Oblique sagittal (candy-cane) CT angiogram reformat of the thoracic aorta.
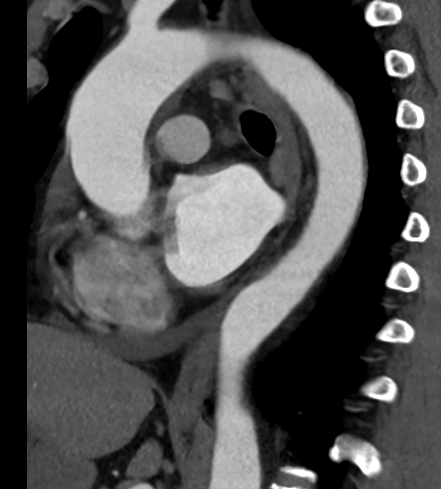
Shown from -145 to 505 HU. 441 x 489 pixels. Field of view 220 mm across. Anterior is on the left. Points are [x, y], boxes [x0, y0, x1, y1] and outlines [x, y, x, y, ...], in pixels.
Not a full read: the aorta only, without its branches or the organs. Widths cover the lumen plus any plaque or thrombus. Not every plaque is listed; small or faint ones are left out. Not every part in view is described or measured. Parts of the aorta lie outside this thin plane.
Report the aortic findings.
Aorta from the ascending part to the arch outline [139, 0, 159, 14, 155, 25, 160, 30, 196, 32, 218, 45, 218, 51, 186, 77, 152, 113, 142, 136, 141, 148, 141, 165, 148, 175, 146, 196, 132, 215, 118, 215, 98, 205, 75, 174, 67, 124, 77, 92, 98, 64, 124, 40, 130, 30, 132, 10]: mildly dilated in the arch, up to about 38 mm wide on this picture.
Aorta from the arch to the diaphragm [211, 41, 366, 488]: no aneurysm, dissection or stenosis, only partly in this plane. Non-calcified plaque or thrombus: outline [238, 400, 246, 400, 251, 404, 252, 409, 243, 410, 239, 407]; outline [317, 276, 319, 277, 318, 284, 309, 294, 303, 296, 304, 291]; outline [339, 90, 349, 97, 354, 107, 353, 111, 339, 95].